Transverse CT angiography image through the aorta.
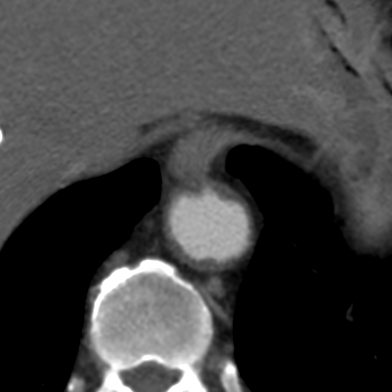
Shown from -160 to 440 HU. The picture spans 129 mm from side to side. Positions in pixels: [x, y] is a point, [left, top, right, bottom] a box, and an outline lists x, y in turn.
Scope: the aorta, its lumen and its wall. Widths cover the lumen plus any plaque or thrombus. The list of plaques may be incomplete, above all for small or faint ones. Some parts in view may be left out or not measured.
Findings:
Aorta [165, 181, 251, 268]: not aneurysmal, dissected or narrowed, measuring 29 by 28 mm. Contrast-filled lumen: outline [207, 192, 214, 193, 223, 202, 237, 204, 245, 216, 245, 243, 237, 254, 219, 259, 196, 258, 173, 233, 171, 216, 177, 202, 181, 198, 201, 198]. Non-calcified plaque or thrombus: outline [166, 224, 170, 224, 178, 243, 192, 257, 212, 257, 218, 261, 230, 257, 231, 262, 218, 268, 198, 268, 183, 262, 171, 250, 165, 235], along the right posterior wall; outline [198, 181, 218, 181, 232, 187, 245, 200, 249, 212, 244, 213, 237, 203, 223, 201, 208, 190, 201, 197, 178, 196, 184, 187], on the anterior side.
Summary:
No aneurysm, dissection or stenosis here. Atherosclerosis, with non-calcified plaque or thrombus.